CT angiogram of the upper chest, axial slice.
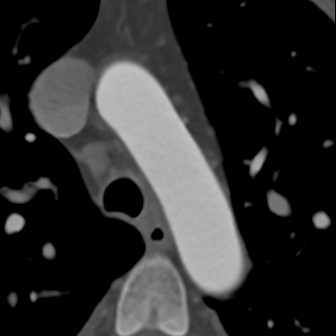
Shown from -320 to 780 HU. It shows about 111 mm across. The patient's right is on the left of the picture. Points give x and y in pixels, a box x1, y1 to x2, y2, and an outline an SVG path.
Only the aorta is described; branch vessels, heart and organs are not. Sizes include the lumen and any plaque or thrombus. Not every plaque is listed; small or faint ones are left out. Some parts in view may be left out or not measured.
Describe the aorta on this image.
Aortic arch outline M117 61L139 63L152 73L176 106L225 193L241 246L243 267L237 284L223 294L204 292L185 270L157 195L124 142L98 112L96 82L102 71Z: unremarkable, cut lengthwise, about 22 mm wide.